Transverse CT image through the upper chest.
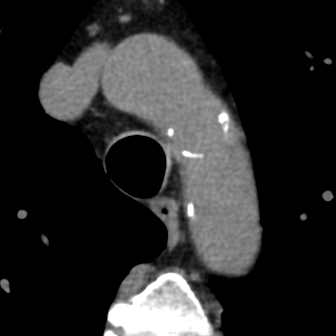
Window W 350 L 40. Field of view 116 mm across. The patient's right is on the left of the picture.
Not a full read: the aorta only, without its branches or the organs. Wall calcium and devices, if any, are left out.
The image passes through the aortic arch.
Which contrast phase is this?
No intravenous contrast. Attenuation in the aorta is near 50 HU.
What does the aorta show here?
No significant aortic disease.